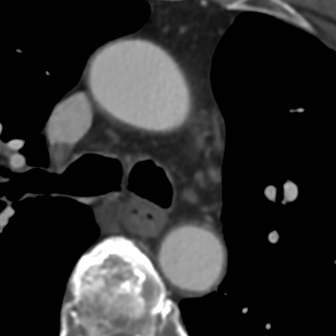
Transverse CT angiography image through the chest.
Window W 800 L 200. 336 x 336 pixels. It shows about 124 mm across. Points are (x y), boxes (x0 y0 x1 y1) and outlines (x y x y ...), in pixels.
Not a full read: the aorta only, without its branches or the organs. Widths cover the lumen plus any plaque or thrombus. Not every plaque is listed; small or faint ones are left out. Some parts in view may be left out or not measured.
Aorta:
Ascending aorta outline (121 41 151 43 174 63 187 88 187 111 179 124 167 129 148 129 131 124 110 113 95 98 90 83 92 63 105 48): single lumen, without aneurysm or stenosis, short axis about 30 mm (oblique cut).
Descending aorta outline (183 226 207 230 222 247 220 272 207 289 181 287 163 271 163 243 172 232): no aneurysm, dissection or stenosis, about 23 mm across. Lumen: near 300 HU.
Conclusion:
No aneurysm, dissection or stenosis here.